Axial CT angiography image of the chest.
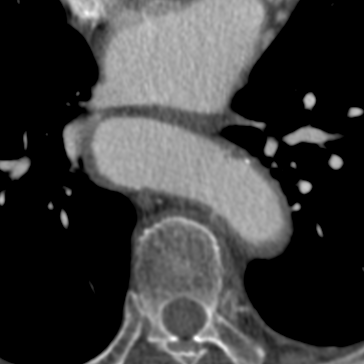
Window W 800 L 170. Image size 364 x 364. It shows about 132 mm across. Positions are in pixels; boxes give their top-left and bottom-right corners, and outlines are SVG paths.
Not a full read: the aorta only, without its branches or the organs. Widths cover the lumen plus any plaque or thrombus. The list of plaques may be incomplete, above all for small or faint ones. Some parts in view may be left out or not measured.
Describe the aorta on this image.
Descending thoracic aorta outline M102 119H150L193 134L204 142H228L254 160L282 194L289 216L286 242L270 254H252L244 250L216 220L214 208L198 198L159 187H133L99 179L85 165L83 140L87 130Z: not aneurysmal, dissected or narrowed, cut lengthwise, about 24 mm wide. Non-calcified wall material: (x=90, y=159); (x=230, y=150); (x=269, y=246).